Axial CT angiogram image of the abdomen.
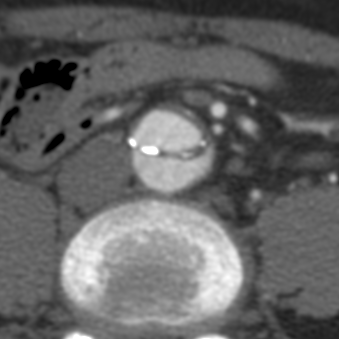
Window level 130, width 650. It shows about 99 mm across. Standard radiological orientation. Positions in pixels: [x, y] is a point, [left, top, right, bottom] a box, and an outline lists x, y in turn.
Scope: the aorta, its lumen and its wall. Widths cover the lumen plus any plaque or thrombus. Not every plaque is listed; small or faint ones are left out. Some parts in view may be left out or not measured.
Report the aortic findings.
Abdominal aorta: [128, 116, 210, 191]
- finding: dissection, with two lumens
- size: 23 x 21 mm
- true lumen: [168, 131], on the anterior side
- false lumen: [162, 175], along the posterior wall, near 270 HU
- wall calcification: [151, 150], along the right wall